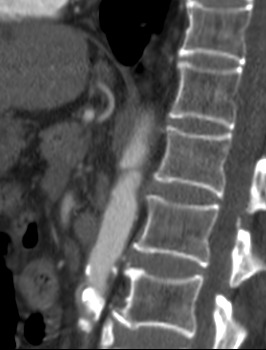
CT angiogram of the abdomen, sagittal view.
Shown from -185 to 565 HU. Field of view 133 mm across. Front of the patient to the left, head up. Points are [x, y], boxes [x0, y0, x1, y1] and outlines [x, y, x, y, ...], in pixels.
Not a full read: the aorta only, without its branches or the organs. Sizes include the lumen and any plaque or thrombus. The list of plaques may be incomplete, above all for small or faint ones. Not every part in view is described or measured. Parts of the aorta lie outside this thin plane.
FINDINGS
Abdominal aorta outline [139, 127, 157, 134, 150, 136, 150, 157, 141, 161, 146, 167, 137, 171, 138, 224, 119, 256, 112, 295, 91, 338, 95, 348, 76, 348, 80, 271, 100, 227, 96, 218, 125, 174, 111, 163, 121, 159, 135, 136, 128, 133]: not aneurysmal, dissected or narrowed, cut off-center by this plane. Lumen: outline [140, 127, 144, 128, 145, 152, 133, 168, 140, 176, 134, 191, 135, 217, 121, 253, 111, 263, 106, 285, 99, 282, 102, 289, 98, 291, 87, 280, 96, 262, 92, 249, 112, 191, 132, 169, 120, 163]. Non-calcified wall material: outline [97, 321, 99, 324, 96, 334, 91, 338, 92, 347, 77, 348, 76, 341, 79, 339, 76, 336, 77, 327, 88, 332]; outline [111, 271, 116, 275, 113, 286, 109, 288, 112, 295, 108, 297, 105, 292, 106, 279]; outline [150, 130, 155, 130, 156, 133, 150, 136, 152, 138, 149, 141, 152, 149, 149, 153, 150, 157, 144, 159, 146, 143, 143, 141, 145, 136, 143, 132]. Wall calcification: [86, 294]; [88, 270]; [114, 269].
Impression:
No aneurysm, dissection or stenosis here. Atherosclerosis, with calcified and non-calcified wall material.